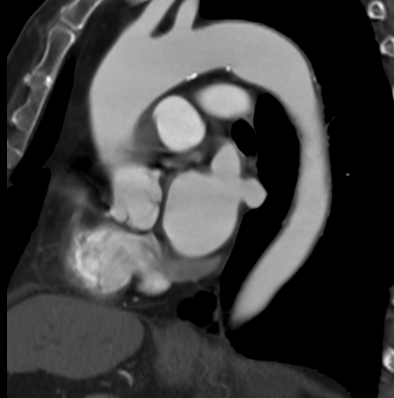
CT angiography, oblique sagittal view along the aortic arch.
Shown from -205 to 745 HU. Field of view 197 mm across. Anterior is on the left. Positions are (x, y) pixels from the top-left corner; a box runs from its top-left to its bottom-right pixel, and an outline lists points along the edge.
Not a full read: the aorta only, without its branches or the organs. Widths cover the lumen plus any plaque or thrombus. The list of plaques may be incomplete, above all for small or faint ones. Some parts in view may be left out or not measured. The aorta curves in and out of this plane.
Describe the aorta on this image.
Aorta from the ascending part to the descending thoracic part (91, 21)-(331, 313): no aneurysm, dissection or stenosis, up to about 32 mm wide on this picture. Non-calcified wall material: outline (313, 86) (316, 86) (320, 99) (323, 101) (321, 104) (322, 123) (318, 122) (315, 112). Wall calcification: (193, 75); (228, 67).